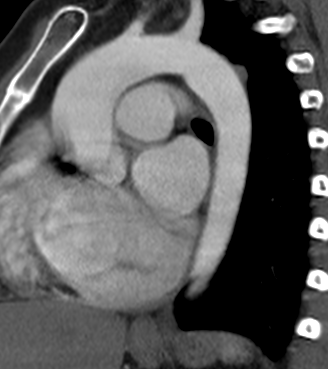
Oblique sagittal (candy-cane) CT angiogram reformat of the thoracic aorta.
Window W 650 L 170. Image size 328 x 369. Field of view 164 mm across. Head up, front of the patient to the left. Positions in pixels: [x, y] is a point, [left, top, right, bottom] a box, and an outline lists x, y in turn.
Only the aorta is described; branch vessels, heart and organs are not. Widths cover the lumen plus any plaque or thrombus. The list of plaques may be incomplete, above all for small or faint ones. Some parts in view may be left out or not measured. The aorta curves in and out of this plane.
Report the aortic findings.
Aorta from the ascending part to the descending thoracic part outline [135, 21, 144, 38, 168, 38, 188, 25, 197, 44, 231, 68, 245, 96, 249, 132, 242, 185, 224, 247, 213, 267, 201, 273, 194, 271, 217, 179, 220, 131, 185, 75, 169, 69, 146, 74, 115, 98, 109, 144, 122, 149, 124, 164, 79, 162, 72, 140, 53, 119, 68, 73]: unremarkable, greatest width here about 29 mm.